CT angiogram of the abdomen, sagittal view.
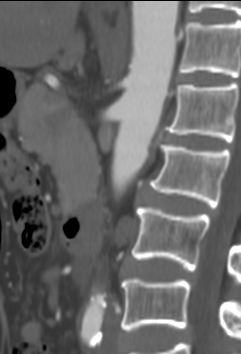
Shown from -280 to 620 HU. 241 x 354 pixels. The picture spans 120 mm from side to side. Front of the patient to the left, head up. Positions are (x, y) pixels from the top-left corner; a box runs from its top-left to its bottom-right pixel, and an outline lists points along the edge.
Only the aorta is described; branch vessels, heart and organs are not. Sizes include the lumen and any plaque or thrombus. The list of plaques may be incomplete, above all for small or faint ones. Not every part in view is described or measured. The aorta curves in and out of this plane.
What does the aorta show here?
Aorta from the diaphragm to the abdominal part: outline (133, 1) (178, 1) (174, 30) (175, 54) (167, 94) (163, 100) (159, 121) (147, 148) (148, 154) (135, 174) (122, 187) (117, 187) (113, 177) (114, 143) (120, 126) (122, 96) (125, 91) (122, 81) (129, 74) (128, 63) (132, 61) (133, 54)
- finding: no aneurysm, dissection or stenosis
- size: greatest width here about 22 mm
Abdominal aorta: outline (92, 295) (106, 295) (105, 299) (108, 304) (103, 311) (108, 314) (103, 315) (105, 321) (100, 325) (102, 334) (82, 324) (79, 318) (82, 302) (89, 300)
- finding: not aneurysmal, dissected or narrowed
- size: cut off-center by this plane
- lumen: outline (92, 300) (99, 300) (100, 304) (105, 307) (99, 329) (92, 329) (82, 323) (83, 316), about 360 HU
- non-calcified wall material: (85, 304), about 50 HU
- calcified plaque: (99, 334)